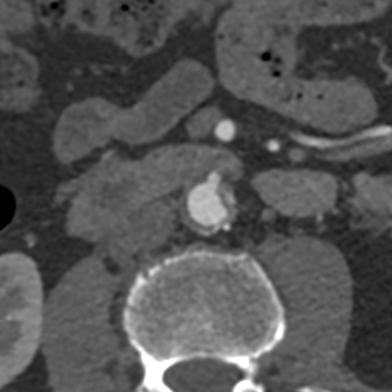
Axial CT angiography image of the abdomen.
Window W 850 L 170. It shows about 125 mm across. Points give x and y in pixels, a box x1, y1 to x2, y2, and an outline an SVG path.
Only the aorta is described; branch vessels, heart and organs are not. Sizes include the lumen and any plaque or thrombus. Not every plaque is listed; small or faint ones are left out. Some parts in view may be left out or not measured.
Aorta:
Abdominal aorta outline M204 182L224 184L234 194L237 209L226 231L198 235L183 220V197Z: not aneurysmal, dissected or narrowed, measuring 18 by 17 mm. Lumen: (x=205, y=205), about 360 HU. Non-calcified wall material: outline M182 202L188 205L190 216L201 224L200 229L194 231L183 220Z, along the right posterior wall; outline M219 184L231 191L228 201L237 206L232 218L227 217V209L221 204L217 193Z, on the left anterior side.
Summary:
No aneurysm, dissection or stenosis here. Atherosclerosis, with non-calcified plaque or thrombus.